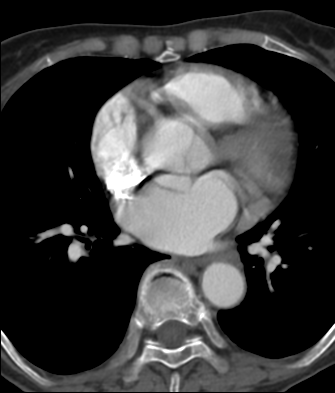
Axial CT angiography image of the chest.
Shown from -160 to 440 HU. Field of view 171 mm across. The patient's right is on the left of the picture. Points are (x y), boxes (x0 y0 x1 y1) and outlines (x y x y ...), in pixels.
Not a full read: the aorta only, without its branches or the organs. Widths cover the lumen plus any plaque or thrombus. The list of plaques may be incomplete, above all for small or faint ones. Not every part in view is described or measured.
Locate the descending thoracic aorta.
(203 263 243 306).
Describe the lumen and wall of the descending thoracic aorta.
Lumen: about 260 HU.
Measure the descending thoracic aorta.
Measuring 23 by 20 mm.
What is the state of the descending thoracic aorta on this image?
Single lumen, without aneurysm or stenosis.